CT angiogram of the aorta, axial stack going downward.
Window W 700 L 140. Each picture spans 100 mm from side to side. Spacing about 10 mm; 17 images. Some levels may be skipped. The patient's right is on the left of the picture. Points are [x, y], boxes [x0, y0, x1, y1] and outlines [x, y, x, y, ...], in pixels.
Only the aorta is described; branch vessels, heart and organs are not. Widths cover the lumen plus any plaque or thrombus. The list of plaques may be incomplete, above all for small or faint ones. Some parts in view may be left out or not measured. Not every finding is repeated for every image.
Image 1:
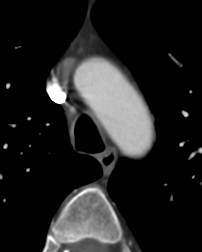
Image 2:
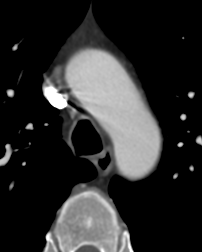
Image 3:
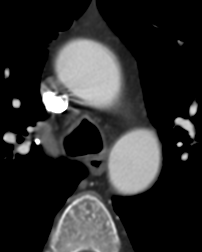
Image 1. Aortic arch outline [87, 62, 109, 64, 140, 99, 149, 121, 149, 141, 140, 153, 128, 153, 118, 144, 76, 86, 77, 70]: no aneurysm, dissection or stenosis, cut lengthwise, about 21 mm wide.
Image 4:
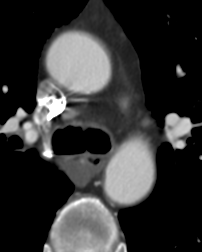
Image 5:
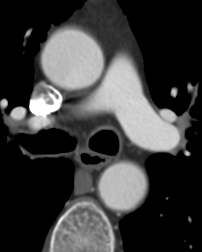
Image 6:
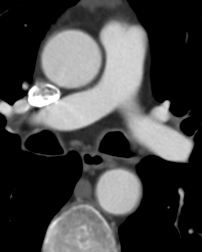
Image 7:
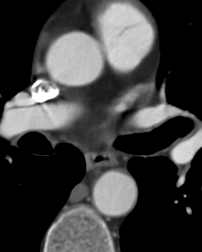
Image 6. Ascending aorta [43, 31, 99, 86]: no aneurysm, dissection or stenosis, 28 x 28 mm. Descending aorta [97, 171, 137, 213]: single lumen, without aneurysm or stenosis, about 21 mm across.
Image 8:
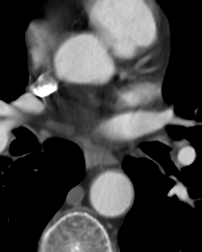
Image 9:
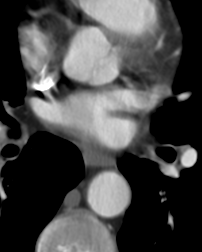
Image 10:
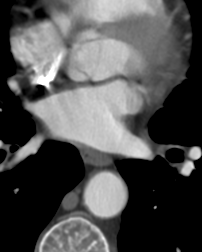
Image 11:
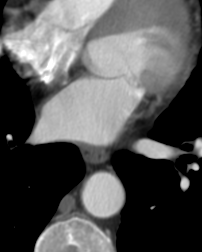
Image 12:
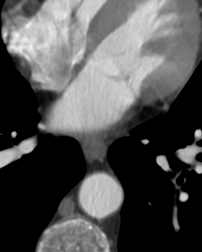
Image 9. Descending aorta [89, 173, 125, 214]: single lumen, without aneurysm or stenosis, measuring 21 by 18 mm.
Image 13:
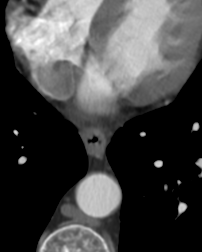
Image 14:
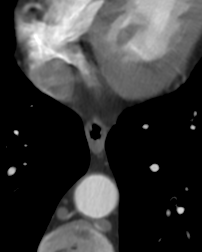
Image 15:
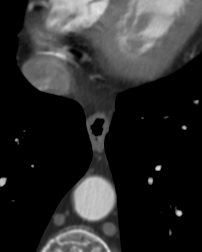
Image 13. Aorta [79, 175, 118, 216]: no aneurysm, dissection or stenosis, diameter about 20 mm.
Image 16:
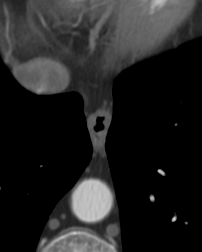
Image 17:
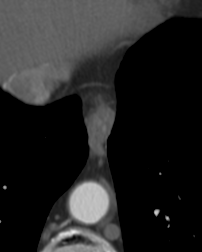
Image 16. Aorta [73, 180, 110, 220]: single lumen, without aneurysm or stenosis, 20 x 19 mm.
Conclusion:
No aneurysm, dissection or stenosis on these images.